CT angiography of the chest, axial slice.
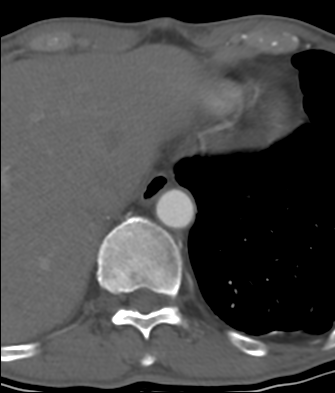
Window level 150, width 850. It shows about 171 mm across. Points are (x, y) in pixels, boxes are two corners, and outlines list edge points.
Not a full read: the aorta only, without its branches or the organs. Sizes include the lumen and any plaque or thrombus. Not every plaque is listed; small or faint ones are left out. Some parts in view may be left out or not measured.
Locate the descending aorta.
Outline (170, 190) (180, 190) (189, 198) (193, 206) (192, 217) (185, 226) (168, 226) (157, 215) (157, 203).
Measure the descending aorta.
Measuring 20 by 19 mm.
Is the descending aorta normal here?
No aneurysm, dissection or stenosis.
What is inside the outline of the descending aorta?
Patent lumen: near 330 HU.